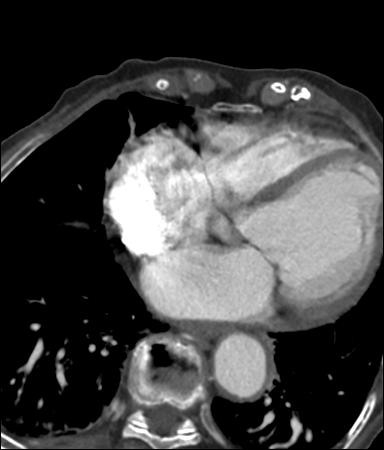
Axial CT angiography image of the chest.
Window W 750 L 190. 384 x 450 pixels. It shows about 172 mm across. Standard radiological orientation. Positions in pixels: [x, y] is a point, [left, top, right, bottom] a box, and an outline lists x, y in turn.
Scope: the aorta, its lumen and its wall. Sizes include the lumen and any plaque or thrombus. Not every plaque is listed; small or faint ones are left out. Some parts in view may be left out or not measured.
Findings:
Descending aorta [207, 333, 273, 399]: no aneurysm, dissection or stenosis, about 30 mm across. Patent lumen: outline [240, 335, 255, 341, 264, 355, 263, 380, 260, 387, 249, 395, 231, 392, 216, 377, 218, 349, 222, 344, 229, 347, 227, 339, 230, 336]. Non-calcified plaque or thrombus: outline [216, 344, 219, 344, 219, 347, 215, 353, 215, 377, 231, 393, 238, 395, 239, 399, 222, 395, 209, 379, 207, 359], on the right side; outline [260, 342, 263, 342, 272, 354, 273, 374, 269, 384, 255, 395, 255, 392, 261, 389, 266, 373, 266, 356], along the left wall.
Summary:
No aneurysm, dissection or stenosis here. Atherosclerosis, with non-calcified plaque or thrombus.